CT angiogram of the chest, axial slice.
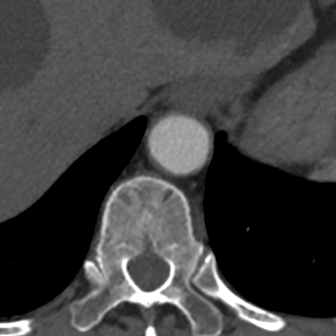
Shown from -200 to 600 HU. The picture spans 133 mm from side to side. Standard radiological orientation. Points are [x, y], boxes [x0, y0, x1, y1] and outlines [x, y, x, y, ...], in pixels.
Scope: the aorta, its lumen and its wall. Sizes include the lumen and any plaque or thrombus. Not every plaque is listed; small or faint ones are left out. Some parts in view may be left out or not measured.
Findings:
Descending aorta [150, 117, 207, 172]: single lumen, without aneurysm or stenosis, about 23 mm across.
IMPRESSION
No aneurysm, dissection or stenosis here.